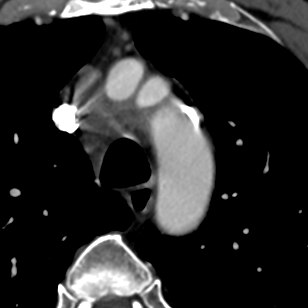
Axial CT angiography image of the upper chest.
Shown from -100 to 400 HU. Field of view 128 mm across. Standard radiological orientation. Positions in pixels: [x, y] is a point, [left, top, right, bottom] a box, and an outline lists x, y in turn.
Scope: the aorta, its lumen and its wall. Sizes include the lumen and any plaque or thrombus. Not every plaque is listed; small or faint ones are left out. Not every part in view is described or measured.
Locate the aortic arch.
Outline [158, 84, 165, 84, 173, 97, 200, 114, 202, 126, 211, 139, 213, 149, 213, 175, 208, 201, 202, 217, 182, 234, 171, 234, 157, 222, 159, 164, 156, 148, 144, 113, 127, 98, 130, 88].
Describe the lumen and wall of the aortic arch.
Lumen: near 240 HU. Wall calcification: [190, 111].
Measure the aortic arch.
Seen along its length, about 23 mm in width.
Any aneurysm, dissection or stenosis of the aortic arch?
Single lumen, without aneurysm or stenosis.